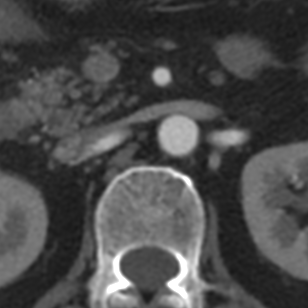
Transverse CT angiography image through the abdomen.
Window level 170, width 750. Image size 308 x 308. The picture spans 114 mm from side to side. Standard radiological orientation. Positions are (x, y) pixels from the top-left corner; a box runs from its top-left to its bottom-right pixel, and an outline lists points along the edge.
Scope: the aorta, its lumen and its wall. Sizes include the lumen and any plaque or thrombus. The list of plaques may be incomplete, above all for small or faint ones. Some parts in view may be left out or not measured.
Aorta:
Abdominal aorta outline (174, 117) (183, 117) (195, 127) (195, 142) (182, 152) (168, 150) (161, 141) (163, 124): no aneurysm, dissection or stenosis, diameter about 13 mm. Patent lumen: about 320 HU.
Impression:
No aneurysm, dissection or stenosis here.